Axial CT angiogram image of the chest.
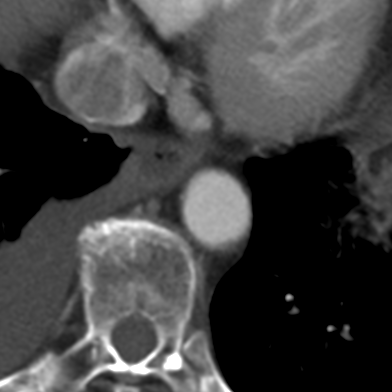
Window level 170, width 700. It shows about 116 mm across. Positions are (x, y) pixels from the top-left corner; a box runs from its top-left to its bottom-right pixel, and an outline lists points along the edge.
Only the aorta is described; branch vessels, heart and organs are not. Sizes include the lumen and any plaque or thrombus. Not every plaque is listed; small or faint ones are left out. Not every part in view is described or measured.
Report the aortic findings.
Descending thoracic aorta (184, 172)-(249, 244): no aneurysm, dissection or stenosis, about 19 mm wide, cut at a slant.